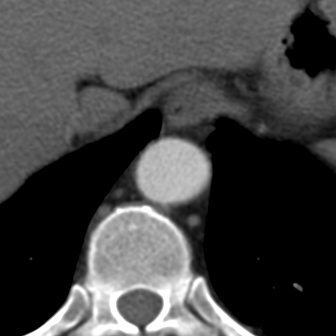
Axial CT angiogram image of the chest.
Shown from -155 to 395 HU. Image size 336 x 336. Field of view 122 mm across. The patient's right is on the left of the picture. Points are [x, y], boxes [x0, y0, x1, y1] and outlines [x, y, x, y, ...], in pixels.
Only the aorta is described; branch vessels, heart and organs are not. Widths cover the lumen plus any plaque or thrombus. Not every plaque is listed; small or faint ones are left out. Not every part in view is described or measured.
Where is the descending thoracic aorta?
[139, 139, 208, 201].
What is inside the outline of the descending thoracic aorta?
Patent lumen: near 240 HU.
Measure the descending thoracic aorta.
26 x 23 mm.
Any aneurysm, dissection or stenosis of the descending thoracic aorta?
Not aneurysmal, dissected or narrowed.